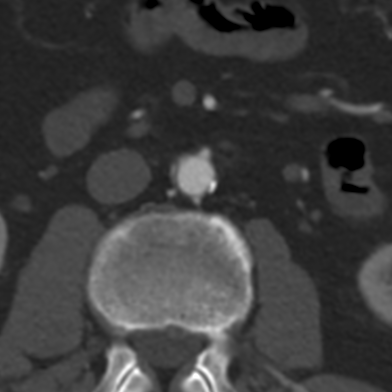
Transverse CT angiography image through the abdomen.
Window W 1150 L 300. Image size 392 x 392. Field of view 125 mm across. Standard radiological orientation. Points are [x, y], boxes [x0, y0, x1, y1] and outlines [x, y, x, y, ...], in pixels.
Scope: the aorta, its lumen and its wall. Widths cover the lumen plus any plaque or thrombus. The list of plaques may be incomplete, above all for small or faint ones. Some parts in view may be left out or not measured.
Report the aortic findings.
Abdominal aorta [169, 150, 214, 197]: not aneurysmal, dissected or narrowed, measuring 17 by 13 mm. Patent lumen: [194, 175], near 460 HU. Wall calcification: [212, 185], on the left posterior side.